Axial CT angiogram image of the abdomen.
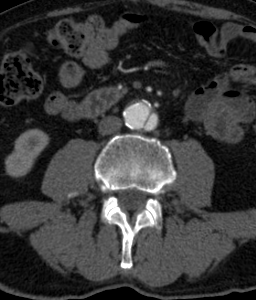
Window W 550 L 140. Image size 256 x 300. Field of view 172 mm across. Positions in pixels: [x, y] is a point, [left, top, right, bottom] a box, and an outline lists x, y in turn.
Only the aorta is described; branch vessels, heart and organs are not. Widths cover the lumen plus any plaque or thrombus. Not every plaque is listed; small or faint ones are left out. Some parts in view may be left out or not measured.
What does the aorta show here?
Abdominal aorta: [124, 100, 156, 129]
- finding: dissected, with a true and a false lumen
- size: 22 x 20 mm
- true lumen: outline [133, 104, 135, 106, 144, 104, 149, 108, 146, 119, 138, 128, 134, 128, 125, 122, 124, 117, 128, 114, 127, 108]
- false lumen: [151, 122], on the left posterior side, about 250 HU
- wall calcification: [125, 113], on the right side